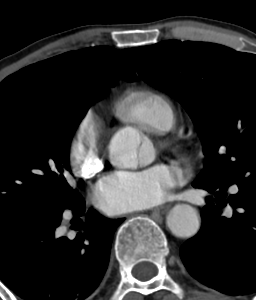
CT angiogram of the chest, axial slice.
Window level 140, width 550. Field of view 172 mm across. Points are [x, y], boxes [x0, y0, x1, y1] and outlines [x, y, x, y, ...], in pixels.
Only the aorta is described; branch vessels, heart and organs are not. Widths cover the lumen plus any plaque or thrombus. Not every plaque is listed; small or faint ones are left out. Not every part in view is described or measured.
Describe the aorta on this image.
Proximal ascending aorta [111, 129, 156, 163]: no aneurysm, dissection or stenosis, about 22 mm wide, cut at a slant.
Descending aorta [167, 205, 198, 236]: single lumen, without aneurysm or stenosis, 22 x 21 mm. Lumen: near 230 HU.